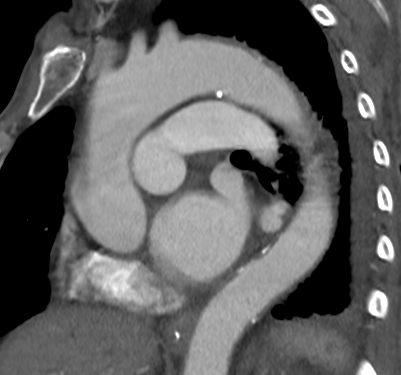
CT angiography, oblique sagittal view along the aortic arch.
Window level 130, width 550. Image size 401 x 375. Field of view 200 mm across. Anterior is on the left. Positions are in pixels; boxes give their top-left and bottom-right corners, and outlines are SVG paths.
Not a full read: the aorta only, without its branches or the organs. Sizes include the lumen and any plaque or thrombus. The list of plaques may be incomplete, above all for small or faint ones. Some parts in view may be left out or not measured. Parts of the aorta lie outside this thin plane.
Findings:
Aorta from the ascending part to the descending thoracic part outline M174 38L179 43L205 40L258 53L256 59L291 91L300 124L213 89L197 92L151 119L133 138L127 162L135 189H88L89 136L98 80L122 68L129 55H148L159 43Z: not aneurysmal, dissected or narrowed, up to about 31 mm wide on this picture. Wall calcification: (x=219, y=94).
Aorta from the descending thoracic part to the diaphragm outline M317 188L325 195L330 226L328 238L316 259L271 297L256 313V319L243 325L230 346L224 374H185L191 343L206 308L226 285L238 277L239 268L256 260L267 245L289 229L303 209V203L309 202Z: not aneurysmal, dissected or narrowed, greatest width here about 21 mm. Wall calcification: (x=264, y=251).
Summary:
No aneurysm, dissection or stenosis here. Atherosclerosis, with calcified plaque.